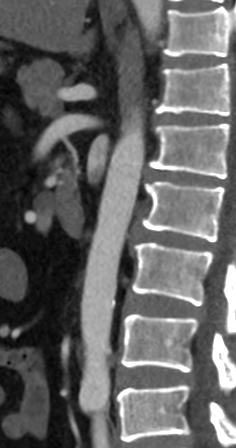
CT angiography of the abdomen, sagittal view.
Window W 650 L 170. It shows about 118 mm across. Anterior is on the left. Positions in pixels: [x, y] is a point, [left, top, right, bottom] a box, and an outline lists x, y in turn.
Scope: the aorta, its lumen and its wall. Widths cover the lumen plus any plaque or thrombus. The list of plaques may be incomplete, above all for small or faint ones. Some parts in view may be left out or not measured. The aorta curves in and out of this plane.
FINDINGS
Abdominal aorta outline [132, 128, 139, 128, 141, 132, 142, 165, 115, 271, 107, 333, 110, 350, 105, 355, 108, 394, 101, 410, 86, 411, 80, 404, 81, 383, 87, 367, 82, 320, 85, 278, 112, 156]: single lumen, without aneurysm or stenosis, greatest width here about 16 mm.
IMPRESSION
No aneurysm, dissection or stenosis here.